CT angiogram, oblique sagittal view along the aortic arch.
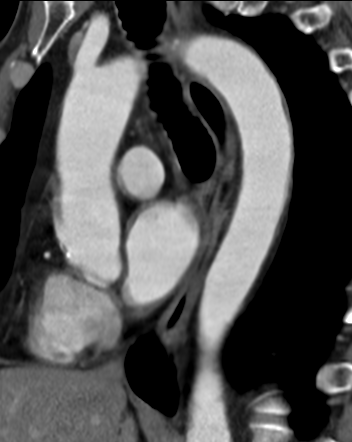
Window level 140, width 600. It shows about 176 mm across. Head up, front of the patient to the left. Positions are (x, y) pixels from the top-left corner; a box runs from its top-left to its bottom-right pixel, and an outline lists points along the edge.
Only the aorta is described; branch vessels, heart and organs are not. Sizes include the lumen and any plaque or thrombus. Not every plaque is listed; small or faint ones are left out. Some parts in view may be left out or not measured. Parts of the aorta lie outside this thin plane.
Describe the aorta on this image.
Ascending aorta outline (141, 51) (145, 51) (142, 59) (148, 61) (142, 69) (148, 73) (139, 80) (110, 167) (119, 216) (119, 261) (68, 261) (54, 222) (55, 198) (60, 193) (61, 184) (57, 169) (58, 128) (66, 92) (74, 73) (86, 65) (104, 65) (129, 56) (140, 60) (135, 53): single lumen, without aneurysm or stenosis, up to about 33 mm wide on this picture.
Aorta from the arch to the diaphragm outline (183, 35) (233, 40) (256, 55) (286, 105) (292, 140) (277, 231) (219, 339) (211, 368) (228, 441) (189, 441) (186, 433) (204, 354) (204, 283) (238, 202) (243, 155) (223, 95) (191, 71) (181, 46) (168, 46): not aneurysmal, dissected or narrowed, greatest width here about 26 mm.